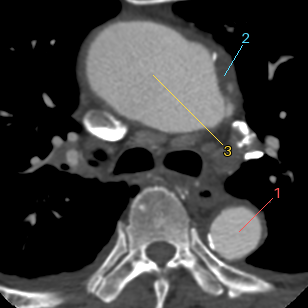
CT angiography of the chest, axial slice.
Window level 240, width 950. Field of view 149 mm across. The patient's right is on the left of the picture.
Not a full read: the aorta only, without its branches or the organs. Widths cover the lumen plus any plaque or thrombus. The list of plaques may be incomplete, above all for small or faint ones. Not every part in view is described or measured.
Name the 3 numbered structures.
1. Contrast-filled lumen of the descending aorta.
2. Non-calcified wall material in the ascending aorta.
3. Contrast-filled lumen of the ascending aorta.
Aneurysm of the ascending aorta. Calcified plaque and non-calcified plaque or thrombus.